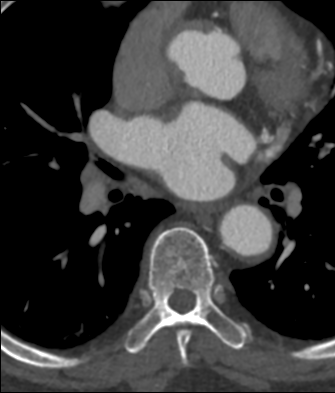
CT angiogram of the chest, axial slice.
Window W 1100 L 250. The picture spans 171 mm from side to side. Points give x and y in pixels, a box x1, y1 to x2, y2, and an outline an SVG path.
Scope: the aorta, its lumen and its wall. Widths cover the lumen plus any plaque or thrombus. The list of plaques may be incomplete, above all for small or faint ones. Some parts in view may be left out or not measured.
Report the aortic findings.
Ascending aorta x1=164 y1=21 x2=245 y2=99: mild dilatation, diameter about 41 mm. Patent lumen: (x=210, y=65). Non-calcified plaque or thrombus: outline M165 57L181 72V81L197 89L199 96L186 95L172 83L166 72Z, along the right posterior wall; outline M187 21L207 22L212 25V28L204 33L199 29L182 27L181 31L167 42L169 34L178 25Z, on the anterior side.
Descending aorta x1=220 y1=206 x2=275 y2=261: single lumen, without aneurysm or stenosis, about 29 mm across. Non-calcified plaque or thrombus: (x=245, y=258), on the posterior side, near 60 HU.